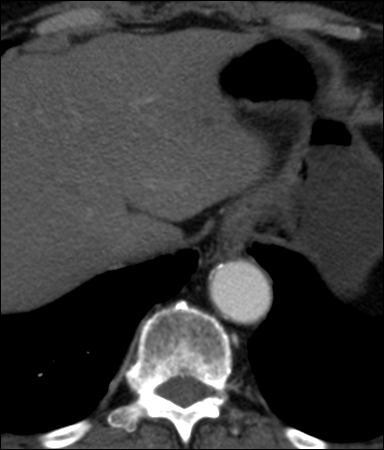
Axial CT angiogram image of the aorta.
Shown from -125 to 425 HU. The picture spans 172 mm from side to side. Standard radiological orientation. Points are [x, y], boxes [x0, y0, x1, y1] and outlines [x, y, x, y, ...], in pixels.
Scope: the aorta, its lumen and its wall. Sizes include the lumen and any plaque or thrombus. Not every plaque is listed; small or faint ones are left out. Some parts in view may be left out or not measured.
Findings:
Aorta [209, 263, 269, 320]: single lumen, without aneurysm or stenosis, 30 x 24 mm. Contrast-filled lumen: near 260 HU.
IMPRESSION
No aneurysm, dissection or stenosis here.